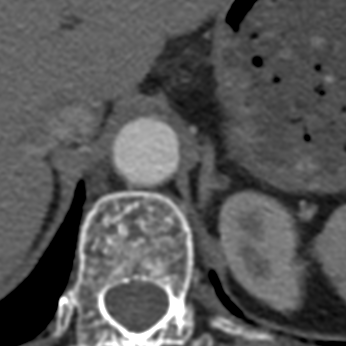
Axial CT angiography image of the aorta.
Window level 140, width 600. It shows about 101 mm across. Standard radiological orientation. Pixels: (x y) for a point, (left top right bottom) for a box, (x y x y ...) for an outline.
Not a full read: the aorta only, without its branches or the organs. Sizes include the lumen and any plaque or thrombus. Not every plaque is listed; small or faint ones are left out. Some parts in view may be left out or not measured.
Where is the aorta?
(114 120 177 181).
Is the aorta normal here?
No aneurysm, dissection or stenosis.
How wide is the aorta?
About 18 mm across.
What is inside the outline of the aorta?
Patent lumen: near 240 HU.